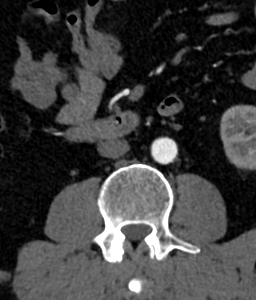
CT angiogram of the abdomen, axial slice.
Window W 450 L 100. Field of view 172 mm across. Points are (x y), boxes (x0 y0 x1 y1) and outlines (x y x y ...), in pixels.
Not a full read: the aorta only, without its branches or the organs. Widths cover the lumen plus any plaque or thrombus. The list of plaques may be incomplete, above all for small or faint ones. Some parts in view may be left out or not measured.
Aorta:
Abdominal aorta (152 138 176 162): no aneurysm, dissection or stenosis, measuring 17 by 17 mm.
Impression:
No aneurysm, dissection or stenosis here.